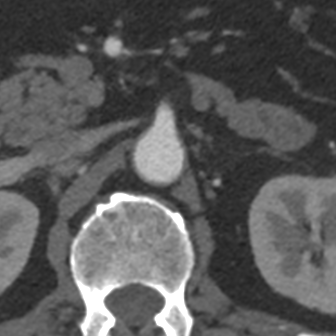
Axial CT angiogram image of the aorta.
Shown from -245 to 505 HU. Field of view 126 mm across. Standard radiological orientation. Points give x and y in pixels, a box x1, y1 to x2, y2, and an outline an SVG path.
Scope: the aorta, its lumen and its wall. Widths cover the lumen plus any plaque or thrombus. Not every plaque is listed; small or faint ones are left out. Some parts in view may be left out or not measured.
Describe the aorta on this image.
Aorta x1=135 y1=121 x2=183 y2=179: no aneurysm, dissection or stenosis, about 17 mm wide, cut at a slant.